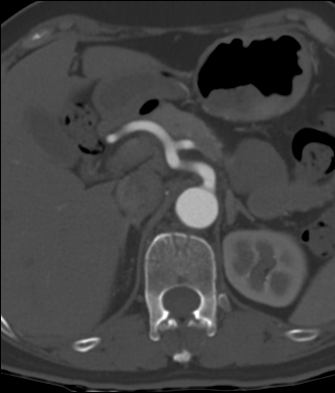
CT angiography of the abdomen, axial slice.
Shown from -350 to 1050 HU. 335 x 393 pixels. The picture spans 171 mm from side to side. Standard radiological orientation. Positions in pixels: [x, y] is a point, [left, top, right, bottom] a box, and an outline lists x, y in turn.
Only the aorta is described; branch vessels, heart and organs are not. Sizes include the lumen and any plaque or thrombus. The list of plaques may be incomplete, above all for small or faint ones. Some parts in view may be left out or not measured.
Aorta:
Abdominal aorta outline [199, 186, 208, 186, 214, 190, 218, 202, 218, 214, 208, 226, 194, 228, 186, 226, 177, 215, 176, 200, 189, 187]: single lumen, without aneurysm or stenosis, 23 x 22 mm.
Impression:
No aneurysm, dissection or stenosis here.